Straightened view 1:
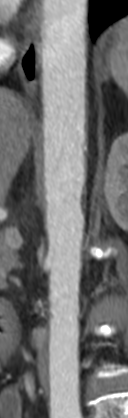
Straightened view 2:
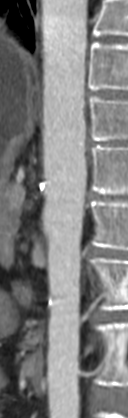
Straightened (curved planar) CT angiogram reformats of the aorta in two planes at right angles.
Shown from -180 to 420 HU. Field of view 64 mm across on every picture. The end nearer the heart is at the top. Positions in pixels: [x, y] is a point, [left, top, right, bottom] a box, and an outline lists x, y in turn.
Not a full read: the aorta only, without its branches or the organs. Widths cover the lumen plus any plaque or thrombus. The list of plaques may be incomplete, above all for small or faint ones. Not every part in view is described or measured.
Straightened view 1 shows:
Aorta from the descending thoracic part to the abdominal part [41, 0, 86, 417]: not aneurysmal, dissected or narrowed, up to about 22 mm wide on this picture.
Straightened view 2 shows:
Aorta from the descending thoracic part to the abdominal part [40, 0, 86, 417]: single lumen, without aneurysm or stenosis, greatest width here about 22 mm. Calcified plaque: [42, 186]; [50, 302].
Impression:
No aneurysm, dissection or stenosis here. Atherosclerosis, with calcified plaque.